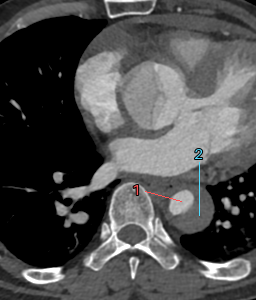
Axial CT angiogram image of the chest.
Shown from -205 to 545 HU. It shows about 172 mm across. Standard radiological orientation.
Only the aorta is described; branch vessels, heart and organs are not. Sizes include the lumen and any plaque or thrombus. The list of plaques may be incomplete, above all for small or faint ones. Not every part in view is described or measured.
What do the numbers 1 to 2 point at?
1. True lumen of the descending thoracic aorta.
2. False lumen of the descending thoracic aorta.
Dissection of the descending thoracic aorta.